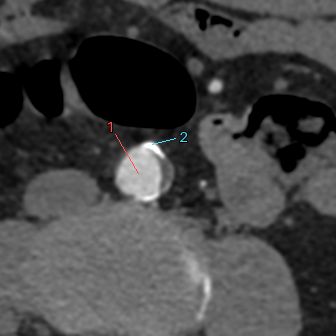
Axial CT angiography image of the abdomen.
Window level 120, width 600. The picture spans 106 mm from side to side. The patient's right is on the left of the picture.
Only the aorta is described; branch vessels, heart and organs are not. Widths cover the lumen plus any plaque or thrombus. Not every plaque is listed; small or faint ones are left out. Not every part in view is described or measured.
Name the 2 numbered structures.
1. Patent lumen of the abdominal aorta.
2. Calcified plaque in the abdominal aorta.
No aneurysm, dissection or stenosis here. Atherosclerosis, with calcified and non-calcified wall material.